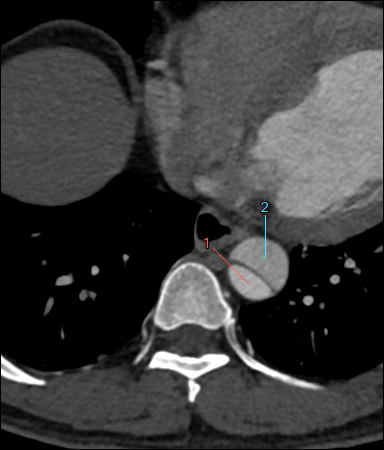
Transverse CT angiography image through the chest.
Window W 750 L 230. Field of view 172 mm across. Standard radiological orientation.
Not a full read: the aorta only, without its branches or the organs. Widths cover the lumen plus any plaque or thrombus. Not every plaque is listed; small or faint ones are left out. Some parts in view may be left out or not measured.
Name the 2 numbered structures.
1. True lumen of the descending thoracic aorta.
2. False lumen of the descending thoracic aorta.
Dissection of the descending thoracic aorta.